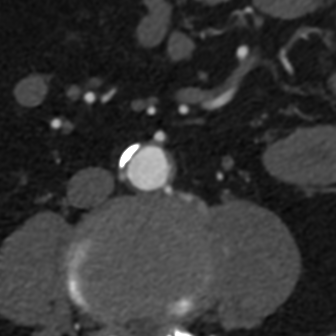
Axial CT angiography image of the abdomen.
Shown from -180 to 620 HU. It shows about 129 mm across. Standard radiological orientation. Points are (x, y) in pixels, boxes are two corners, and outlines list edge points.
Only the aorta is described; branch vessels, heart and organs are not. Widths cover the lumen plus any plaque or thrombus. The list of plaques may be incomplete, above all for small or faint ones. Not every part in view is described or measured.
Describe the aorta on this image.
Abdominal aorta (119, 143)-(174, 189): single lumen, without aneurysm or stenosis, 22 x 18 mm. Contrast-filled lumen: outline (150, 146) (160, 148) (165, 159) (163, 166) (167, 169) (167, 178) (163, 186) (140, 189) (125, 174) (133, 157). Non-calcified plaque or thrombus: (168, 155), on the left anterior side. Calcified plaque: (125, 157), on the right anterior side.